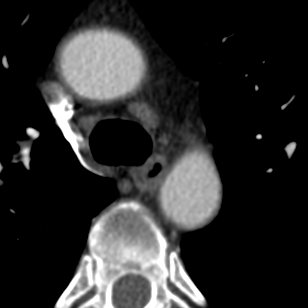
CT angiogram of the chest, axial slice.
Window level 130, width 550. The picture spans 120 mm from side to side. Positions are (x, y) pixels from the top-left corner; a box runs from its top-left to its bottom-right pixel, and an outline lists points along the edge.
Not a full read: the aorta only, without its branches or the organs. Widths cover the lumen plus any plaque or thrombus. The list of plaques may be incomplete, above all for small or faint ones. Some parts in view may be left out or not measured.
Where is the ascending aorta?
Outline (88, 31) (114, 32) (128, 39) (138, 50) (142, 59) (142, 74) (129, 92) (112, 99) (90, 99) (79, 95) (67, 83) (62, 73) (62, 52) (76, 36).
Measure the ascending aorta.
Measuring 32 by 27 mm.
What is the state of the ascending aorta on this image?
Single lumen, without aneurysm or stenosis.
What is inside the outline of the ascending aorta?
Contrast-filled lumen: about 250 HU.
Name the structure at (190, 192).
Contrast-filled lumen of the descending aorta.
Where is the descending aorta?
Outline (191, 153) (204, 155) (209, 160) (218, 180) (218, 199) (216, 207) (203, 221) (186, 226) (174, 221) (163, 210) (162, 186) (174, 167).
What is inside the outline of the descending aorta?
Contrast-filled lumen: about 230 HU.
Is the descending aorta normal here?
Normal.
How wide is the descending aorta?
Short axis about 22 mm (oblique cut).